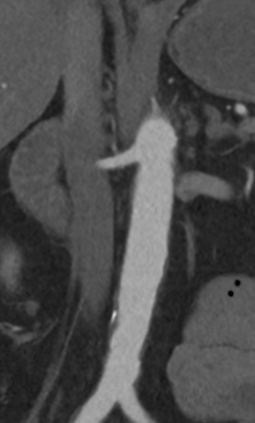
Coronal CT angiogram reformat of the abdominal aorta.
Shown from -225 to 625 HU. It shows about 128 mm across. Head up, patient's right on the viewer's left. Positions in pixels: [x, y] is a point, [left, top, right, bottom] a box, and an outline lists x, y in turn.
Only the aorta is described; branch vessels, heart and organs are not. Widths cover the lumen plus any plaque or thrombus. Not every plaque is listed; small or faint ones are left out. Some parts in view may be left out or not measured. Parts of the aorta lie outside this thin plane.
Findings:
Abdominal aorta outline [150, 118, 163, 119, 176, 139, 169, 162, 171, 202, 164, 264, 137, 353, 139, 364, 131, 383, 135, 399, 90, 400, 110, 358, 105, 356, 112, 349, 111, 314, 119, 304, 128, 254, 134, 208, 129, 206, 129, 191, 141, 169, 129, 151]: not aneurysmal, dissected or narrowed, up to about 20 mm wide on this picture. Non-calcified plaque or thrombus: [113, 328]; outline [134, 183, 136, 184, 135, 198, 131, 201, 129, 191].
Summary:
No aneurysm, dissection or stenosis here. Non-calcified plaque or thrombus.